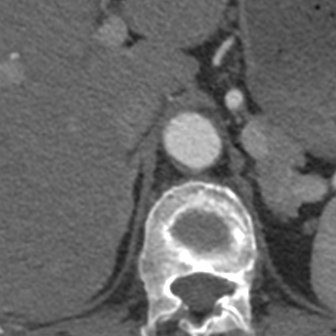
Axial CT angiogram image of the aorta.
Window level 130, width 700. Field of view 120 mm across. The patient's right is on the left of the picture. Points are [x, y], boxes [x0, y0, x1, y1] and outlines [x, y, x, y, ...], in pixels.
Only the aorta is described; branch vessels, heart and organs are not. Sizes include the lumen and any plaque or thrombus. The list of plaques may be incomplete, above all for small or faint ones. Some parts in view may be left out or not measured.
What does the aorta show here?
Aorta outline [181, 113, 195, 113, 206, 119, 219, 137, 217, 155, 208, 164, 189, 166, 168, 151, 164, 132]: not aneurysmal, dissected or narrowed, 21 x 18 mm.